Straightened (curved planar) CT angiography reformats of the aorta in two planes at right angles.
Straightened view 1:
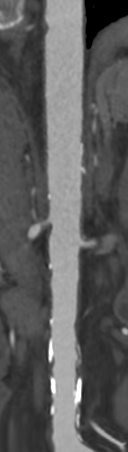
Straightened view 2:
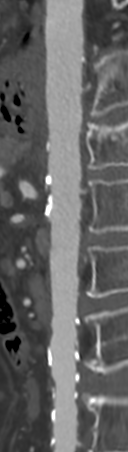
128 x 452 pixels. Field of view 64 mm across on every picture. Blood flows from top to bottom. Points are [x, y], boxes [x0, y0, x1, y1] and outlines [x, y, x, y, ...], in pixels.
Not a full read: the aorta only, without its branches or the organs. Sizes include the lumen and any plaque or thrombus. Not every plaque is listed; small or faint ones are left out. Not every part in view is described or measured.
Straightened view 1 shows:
Aorta from the descending thoracic part to the abdominal part [44, 0, 91, 451]: not aneurysmal, dissected or narrowed, greatest width here about 19 mm. Calcified plaque: [51, 266]; [51, 352]; [52, 321]; [52, 410]; [53, 387]; [79, 384].
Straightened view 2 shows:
Aorta from the descending thoracic part to the abdominal part [44, 0, 85, 451]: no aneurysm, dissection or stenosis, up to about 19 mm wide on this picture. Calcified plaque: [48, 179]; [48, 209]; [50, 359].
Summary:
No aneurysm, dissection or stenosis here. Atherosclerosis, with aortic wall calcification.